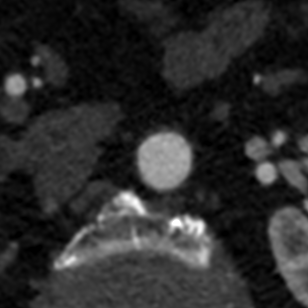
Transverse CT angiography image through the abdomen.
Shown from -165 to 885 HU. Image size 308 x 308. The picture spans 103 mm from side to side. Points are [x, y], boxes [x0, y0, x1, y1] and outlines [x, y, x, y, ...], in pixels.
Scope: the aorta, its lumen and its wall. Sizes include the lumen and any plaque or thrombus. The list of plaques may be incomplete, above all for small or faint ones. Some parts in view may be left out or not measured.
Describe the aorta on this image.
Abdominal aorta: [138, 133, 191, 188]
- finding: not aneurysmal, dissected or narrowed
- size: measuring 19 by 18 mm
- contrast-filled lumen: about 490 HU